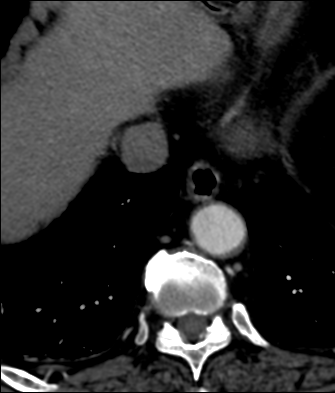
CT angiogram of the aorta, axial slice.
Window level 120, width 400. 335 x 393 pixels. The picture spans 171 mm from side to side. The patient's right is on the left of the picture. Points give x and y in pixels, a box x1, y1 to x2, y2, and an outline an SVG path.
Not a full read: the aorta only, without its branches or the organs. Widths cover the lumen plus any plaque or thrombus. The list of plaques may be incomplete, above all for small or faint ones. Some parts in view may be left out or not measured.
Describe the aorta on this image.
Aorta outline M211 204H221L229 208L239 216L244 225L243 240L225 254H213L203 249L195 241L191 229L194 215Z: no aneurysm, dissection or stenosis, measuring 28 by 25 mm.